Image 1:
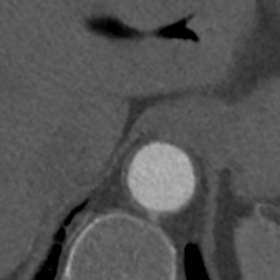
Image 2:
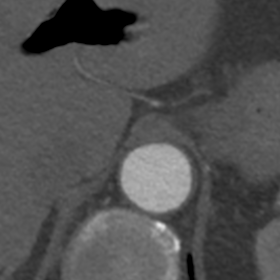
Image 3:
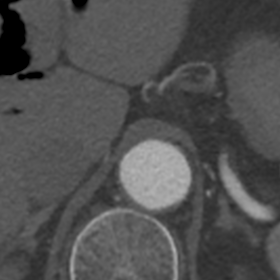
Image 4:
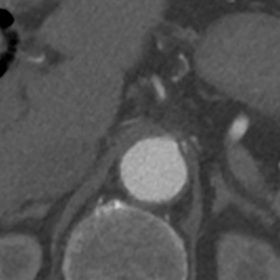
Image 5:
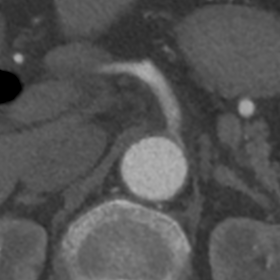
Consecutive axial CT angiography images running from head to feet.
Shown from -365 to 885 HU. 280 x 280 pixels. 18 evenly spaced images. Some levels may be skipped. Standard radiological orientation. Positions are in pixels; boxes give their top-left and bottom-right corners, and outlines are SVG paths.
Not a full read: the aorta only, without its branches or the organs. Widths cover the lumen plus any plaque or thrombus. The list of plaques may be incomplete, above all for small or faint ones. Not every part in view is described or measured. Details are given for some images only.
Image 2. Aorta x1=121 y1=145 x2=189 y2=211: not aneurysmal, dissected or narrowed.
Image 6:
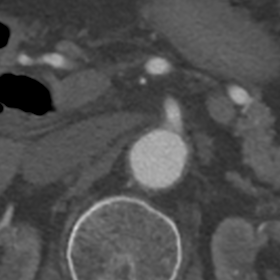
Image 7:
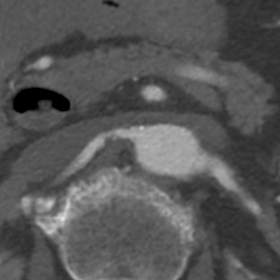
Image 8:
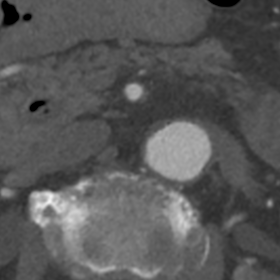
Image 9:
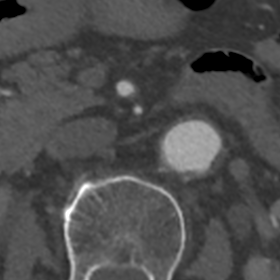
Image 8. Abdominal aorta x1=142 y1=116 x2=215 y2=182: single lumen, without aneurysm or stenosis. Patent lumen: (x=179, y=151).
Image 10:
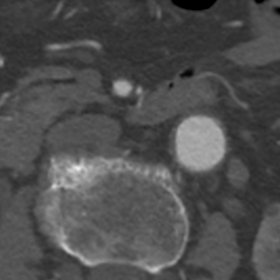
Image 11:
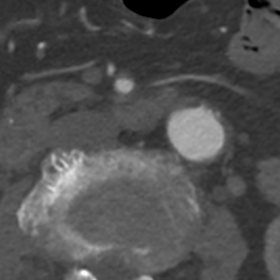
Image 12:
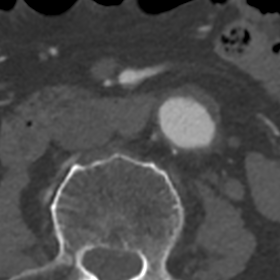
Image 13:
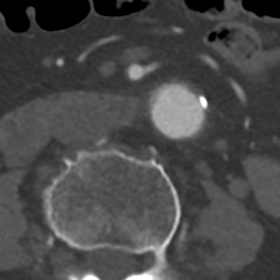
Image 13. Abdominal aorta x1=148 y1=80 x2=208 y2=140: single lumen, without aneurysm or stenosis. Patent lumen: (x=177, y=113). Non-calcified plaque or thrombus: (x=192, y=89), on the left anterior side. Calcified plaque: (x=203, y=101), on the left side.
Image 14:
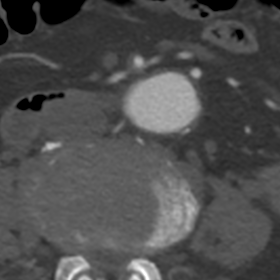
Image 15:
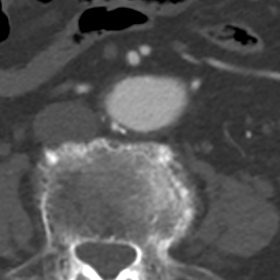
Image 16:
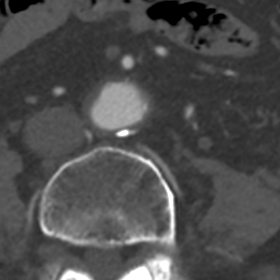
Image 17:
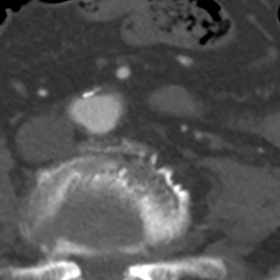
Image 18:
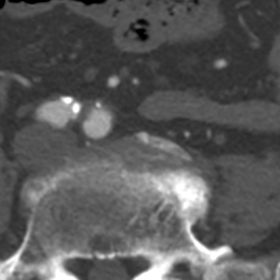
Image 14. Abdominal aorta x1=121 y1=70 x2=200 y2=136: not aneurysmal, dissected or narrowed. Patent lumen: (x=158, y=98).
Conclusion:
No dissection or stenosis on these images. Atherosclerosis, with calcified and non-calcified wall material.